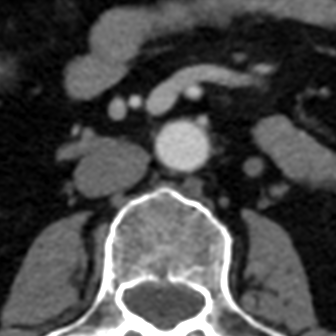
CT angiography of the abdomen, axial slice.
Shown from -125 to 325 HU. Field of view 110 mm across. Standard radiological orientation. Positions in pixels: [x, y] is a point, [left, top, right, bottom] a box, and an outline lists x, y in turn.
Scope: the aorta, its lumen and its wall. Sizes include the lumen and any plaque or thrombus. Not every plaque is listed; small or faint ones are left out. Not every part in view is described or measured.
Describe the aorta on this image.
Abdominal aorta: [155, 121, 208, 171]
- finding: no aneurysm, dissection or stenosis
- size: about 17 mm across